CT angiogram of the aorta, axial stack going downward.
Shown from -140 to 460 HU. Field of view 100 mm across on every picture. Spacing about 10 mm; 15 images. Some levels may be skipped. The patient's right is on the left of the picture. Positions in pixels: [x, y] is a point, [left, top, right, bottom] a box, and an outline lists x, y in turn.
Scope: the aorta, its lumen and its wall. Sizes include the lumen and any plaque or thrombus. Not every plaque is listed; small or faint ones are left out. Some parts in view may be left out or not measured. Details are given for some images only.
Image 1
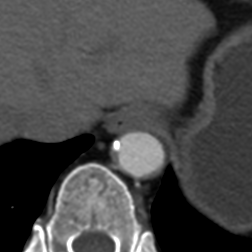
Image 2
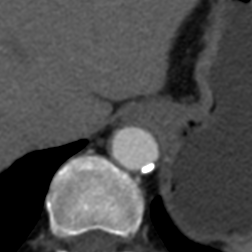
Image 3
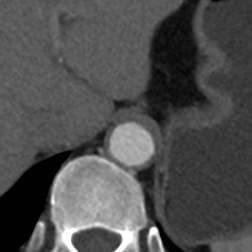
Image 3. Aorta [111, 123, 152, 164]: no aneurysm, dissection or stenosis, about 17 mm across.
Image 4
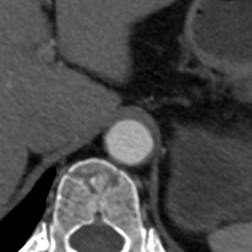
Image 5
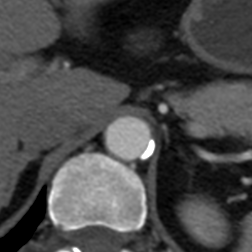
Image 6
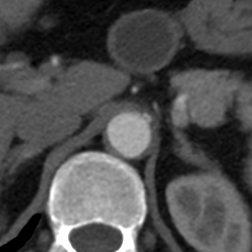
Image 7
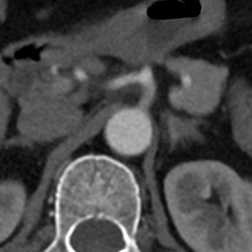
Image 7. Abdominal aorta [107, 109, 150, 152]: not aneurysmal, dissected or narrowed, about 18 mm across.
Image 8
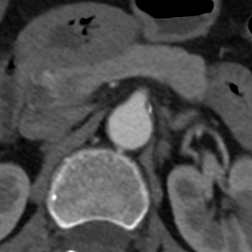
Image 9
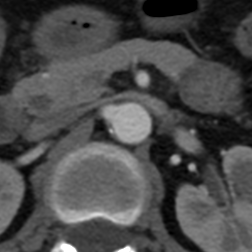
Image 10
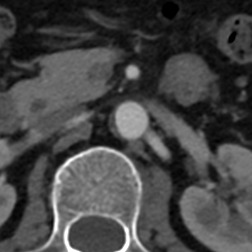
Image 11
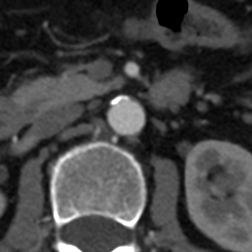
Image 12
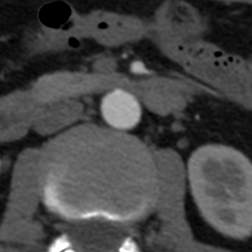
Image 9. Abdominal aorta [107, 104, 150, 142]: single lumen, without aneurysm or stenosis, measuring 18 by 15 mm.
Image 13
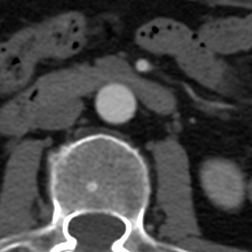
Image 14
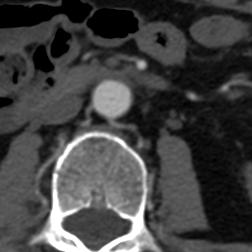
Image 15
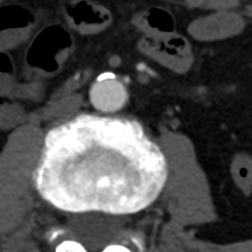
Image 14. Abdominal aorta [94, 80, 128, 117]: single lumen, without aneurysm or stenosis, about 14 mm across.
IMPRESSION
No aneurysm, dissection or stenosis on these images. Atherosclerosis, with aortic wall calcification.